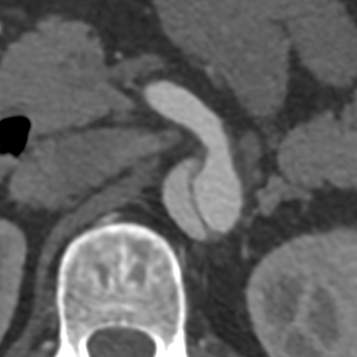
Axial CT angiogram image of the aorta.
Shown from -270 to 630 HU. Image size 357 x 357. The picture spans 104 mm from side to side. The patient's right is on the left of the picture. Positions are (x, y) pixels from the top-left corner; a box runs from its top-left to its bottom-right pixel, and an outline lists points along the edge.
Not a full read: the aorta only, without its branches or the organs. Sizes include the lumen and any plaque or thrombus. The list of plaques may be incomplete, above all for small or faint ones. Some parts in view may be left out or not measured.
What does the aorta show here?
Aorta: outline (204, 159) (219, 161) (235, 173) (240, 185) (240, 208) (228, 229) (191, 236) (165, 203) (165, 182) (184, 163)
- finding: dissected, with a true and a false lumen
- size: about 22 mm across
- true lumen: (218, 194), along the left wall, about 310 HU
- false lumen: outline (184, 163) (191, 165) (187, 192) (201, 221) (203, 236) (191, 236) (165, 203) (165, 182), along the right wall, near 270 HU